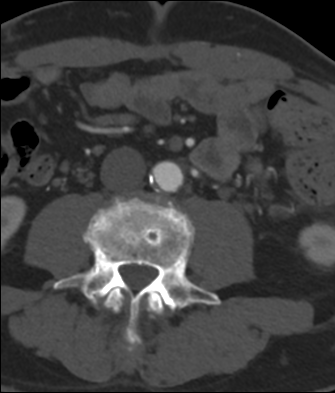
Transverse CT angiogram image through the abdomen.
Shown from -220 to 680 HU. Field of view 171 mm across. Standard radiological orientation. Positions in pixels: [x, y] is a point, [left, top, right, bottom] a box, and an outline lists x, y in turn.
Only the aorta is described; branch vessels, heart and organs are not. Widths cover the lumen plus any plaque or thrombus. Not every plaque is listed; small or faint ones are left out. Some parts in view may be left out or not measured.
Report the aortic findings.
Abdominal aorta outline [162, 162, 175, 164, 182, 174, 182, 183, 172, 194, 158, 192, 149, 181, 149, 173]: not aneurysmal, dissected or narrowed, about 17 mm across. Patent lumen: outline [162, 162, 175, 164, 182, 174, 182, 180, 172, 190, 161, 189, 151, 172, 156, 165]. Calcified plaque: [151, 179], on the right side.